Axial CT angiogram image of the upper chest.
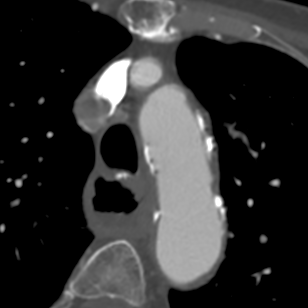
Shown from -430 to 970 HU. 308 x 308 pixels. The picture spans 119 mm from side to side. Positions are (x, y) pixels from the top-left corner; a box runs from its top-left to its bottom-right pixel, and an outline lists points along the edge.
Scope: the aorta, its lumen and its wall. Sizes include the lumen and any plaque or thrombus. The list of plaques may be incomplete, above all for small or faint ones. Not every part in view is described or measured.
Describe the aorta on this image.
Aortic arch (140, 92)-(225, 288): not aneurysmal, dissected or narrowed, cut lengthwise, about 27 mm wide. Patent lumen: about 500 HU. Non-calcified plaque or thrombus: (191, 102); outline (221, 250) (223, 257) (218, 271) (211, 278) (192, 288) (178, 288) (175, 285) (176, 282) (189, 282) (207, 272); outline (214, 162) (218, 182) (216, 191) (210, 189) (212, 177) (209, 165). Calcified plaque: (146, 151); (156, 215); (200, 120); (209, 142); (218, 202).